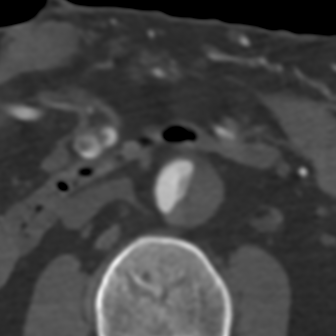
CT angiogram of the abdomen, axial slice.
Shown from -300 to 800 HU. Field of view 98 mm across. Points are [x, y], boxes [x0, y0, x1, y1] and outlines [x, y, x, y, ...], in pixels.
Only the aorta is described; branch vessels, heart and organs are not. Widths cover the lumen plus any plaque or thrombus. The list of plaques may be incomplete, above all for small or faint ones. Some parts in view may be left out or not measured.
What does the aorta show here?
[{"segment": "abdominal aorta", "location": "outline [177, 159, 198, 159, 217, 172, 221, 197, 209, 216, 183, 220, 158, 206, 156, 182, 160, 171]", "finding": "dissection", "size": "diameter about 19 mm", "true lumen": "[172, 180], on the right side, about 500 HU", "false lumen": "[201, 196], on the left side, about 60 HU"}]